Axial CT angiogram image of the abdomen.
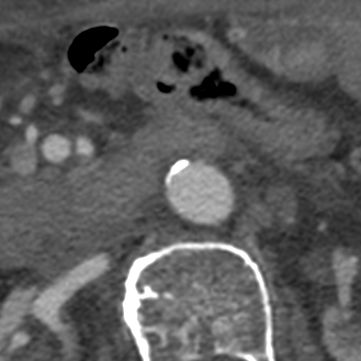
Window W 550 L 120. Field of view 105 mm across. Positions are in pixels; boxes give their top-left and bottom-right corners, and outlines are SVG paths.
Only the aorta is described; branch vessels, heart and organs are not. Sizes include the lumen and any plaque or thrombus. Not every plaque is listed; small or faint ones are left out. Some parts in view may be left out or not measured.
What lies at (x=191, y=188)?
Contrast-filled lumen of the abdominal aorta.
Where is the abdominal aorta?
x1=167 y1=161 x2=228 y2=222.
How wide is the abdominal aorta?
Short axis about 16 mm (oblique cut).
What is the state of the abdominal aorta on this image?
Not aneurysmal, dissected or narrowed.
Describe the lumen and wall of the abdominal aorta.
Contrast-filled lumen: about 200 HU. Wall calcification: (x=179, y=165), along the right anterior wall.